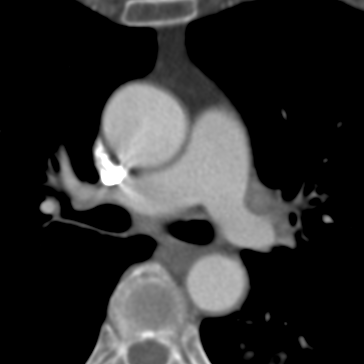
Axial CT angiogram image of the chest.
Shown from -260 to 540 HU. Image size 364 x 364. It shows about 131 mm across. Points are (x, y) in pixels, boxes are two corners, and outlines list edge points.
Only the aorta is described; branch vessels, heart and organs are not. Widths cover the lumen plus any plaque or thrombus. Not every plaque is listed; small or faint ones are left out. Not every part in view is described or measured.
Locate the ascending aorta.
(105, 86)-(185, 163).
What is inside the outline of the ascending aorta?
Contrast-filled lumen: near 310 HU.
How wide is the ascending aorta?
30 x 27 mm.
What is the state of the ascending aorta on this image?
Single lumen, without aneurysm or stenosis.
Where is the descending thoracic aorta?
(187, 255)-(242, 310).
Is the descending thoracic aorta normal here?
Not aneurysmal, dissected or narrowed.
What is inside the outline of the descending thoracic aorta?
Contrast-filled lumen: near 300 HU.
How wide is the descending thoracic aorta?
Diameter about 20 mm.